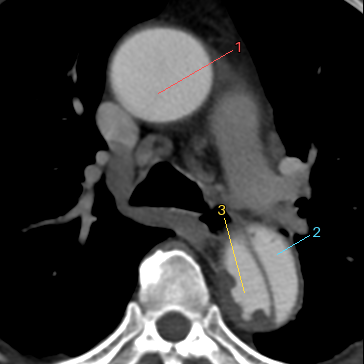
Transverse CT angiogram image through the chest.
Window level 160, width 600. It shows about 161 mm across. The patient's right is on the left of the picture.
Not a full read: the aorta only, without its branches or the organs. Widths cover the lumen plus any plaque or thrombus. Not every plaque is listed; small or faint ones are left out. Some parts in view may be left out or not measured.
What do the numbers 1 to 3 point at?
1. Lumen of the ascending aorta.
2. False lumen of the descending thoracic aorta.
3. True lumen of the descending thoracic aorta.
Mild dilatation of the ascending aorta. Dissection of the descending thoracic aorta. The ascending aorta is spared here and on the rest of the scan: Stanford type B.